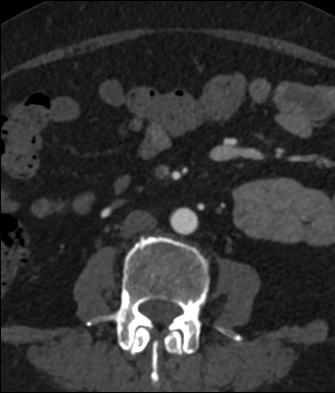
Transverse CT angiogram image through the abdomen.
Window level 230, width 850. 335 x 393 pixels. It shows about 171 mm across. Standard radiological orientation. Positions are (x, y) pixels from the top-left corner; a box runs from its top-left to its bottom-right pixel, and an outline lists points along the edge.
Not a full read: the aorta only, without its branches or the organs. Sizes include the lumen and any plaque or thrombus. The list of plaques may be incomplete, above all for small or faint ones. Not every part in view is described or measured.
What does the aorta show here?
Abdominal aorta: (172, 208)-(197, 233)
- finding: single lumen, without aneurysm or stenosis
- size: measuring 14 by 13 mm